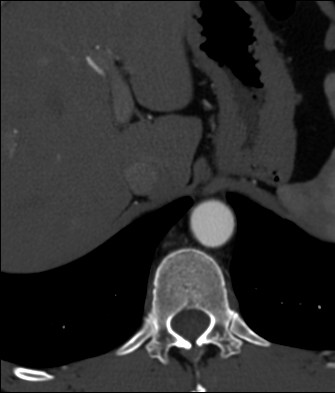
Axial CT angiogram image of the aorta.
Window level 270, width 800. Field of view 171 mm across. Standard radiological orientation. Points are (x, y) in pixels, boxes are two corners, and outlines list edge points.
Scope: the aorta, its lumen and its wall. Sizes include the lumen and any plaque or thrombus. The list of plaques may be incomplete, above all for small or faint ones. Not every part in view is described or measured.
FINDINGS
Aorta outline (209, 200) (217, 200) (224, 204) (232, 215) (230, 236) (219, 245) (204, 245) (191, 228) (191, 214) (201, 203): not aneurysmal, dissected or narrowed, 24 x 22 mm.
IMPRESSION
No aneurysm, dissection or stenosis here.